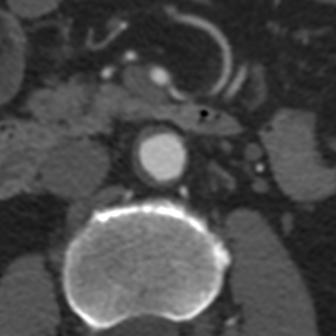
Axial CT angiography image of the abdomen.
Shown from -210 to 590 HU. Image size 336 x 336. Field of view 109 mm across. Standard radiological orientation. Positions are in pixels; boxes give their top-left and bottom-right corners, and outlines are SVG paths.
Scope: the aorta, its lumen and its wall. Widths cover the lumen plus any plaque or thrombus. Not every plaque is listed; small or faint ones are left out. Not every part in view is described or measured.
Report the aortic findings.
Abdominal aorta outline M149 128L167 130L183 150L178 173L166 183L147 181L134 166V143Z: not aneurysmal, dissected or narrowed, diameter about 17 mm. Patent lumen: outline M164 134L173 136L183 150L180 168L174 177H157L142 162V145Z. Non-calcified plaque or thrombus: outline M149 128L165 130L162 135L143 140L139 151L143 166L158 178L157 183L147 181L134 166V143L141 140L140 135Z, along the right wall, near 50 HU.